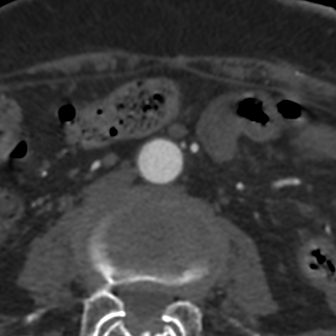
Transverse CT angiogram image through the abdomen.
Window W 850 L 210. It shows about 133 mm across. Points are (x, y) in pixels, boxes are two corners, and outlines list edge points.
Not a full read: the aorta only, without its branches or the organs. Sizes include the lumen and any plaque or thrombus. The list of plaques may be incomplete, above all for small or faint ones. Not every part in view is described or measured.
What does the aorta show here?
Abdominal aorta: (139, 141)-(180, 182)
- finding: single lumen, without aneurysm or stenosis
- size: about 17 mm across